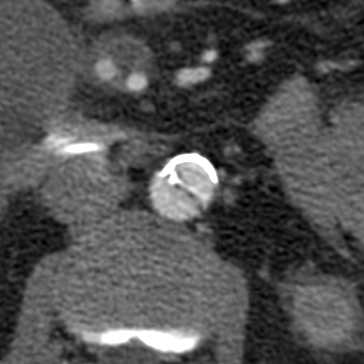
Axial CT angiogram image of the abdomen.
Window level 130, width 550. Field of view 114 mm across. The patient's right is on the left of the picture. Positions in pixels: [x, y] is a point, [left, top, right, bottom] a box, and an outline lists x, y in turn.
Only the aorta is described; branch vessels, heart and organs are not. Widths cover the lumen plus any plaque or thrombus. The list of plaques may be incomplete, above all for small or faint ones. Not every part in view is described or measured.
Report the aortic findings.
Abdominal aorta: outline [181, 153, 202, 155, 216, 169, 218, 190, 191, 217, 174, 219, 154, 205, 150, 186, 154, 173]
- finding: dissection, with two lumens
- size: 23 x 18 mm
- true lumen: outline [183, 164, 205, 173, 210, 198, 198, 194, 194, 187, 182, 189], on the left anterior side, about 250 HU
- false lumen: outline [156, 176, 165, 189, 181, 190, 194, 200, 197, 211, 187, 219, 174, 219, 159, 210, 150, 197, 150, 186], along the right posterior wall, about 240 HU
- wall calcification: [205, 163], on the anterior side